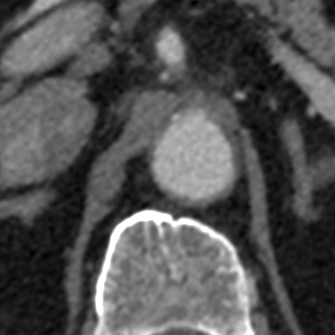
Transverse CT angiography image through the aorta.
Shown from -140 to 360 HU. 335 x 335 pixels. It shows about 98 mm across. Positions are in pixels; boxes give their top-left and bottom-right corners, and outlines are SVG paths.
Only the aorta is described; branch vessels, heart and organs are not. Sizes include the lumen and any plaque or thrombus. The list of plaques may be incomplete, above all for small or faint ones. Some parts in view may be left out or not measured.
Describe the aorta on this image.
[{"segment": "aorta", "location": "x1=154 y1=107 x2=234 y2=201", "finding": "no aneurysm, dissection or stenosis", "size": "diameter about 25 mm", "contrast-filled lumen": "about 190 HU"}]